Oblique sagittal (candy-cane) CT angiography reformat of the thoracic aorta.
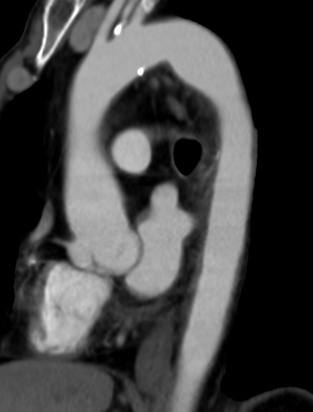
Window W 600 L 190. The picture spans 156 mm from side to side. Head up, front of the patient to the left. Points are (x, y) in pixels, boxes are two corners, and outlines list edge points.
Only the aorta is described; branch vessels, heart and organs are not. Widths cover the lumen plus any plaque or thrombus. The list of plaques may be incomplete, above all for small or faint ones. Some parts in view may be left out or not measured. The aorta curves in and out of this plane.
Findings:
Aorta from the ascending part to the descending thoracic part outline (140, 13) (185, 13) (218, 33) (235, 58) (255, 126) (245, 253) (221, 347) (195, 411) (165, 406) (218, 149) (212, 108) (166, 67) (140, 75) (112, 105) (102, 138) (134, 227) (127, 250) (69, 247) (61, 204) (72, 73) (88, 48): no aneurysm, dissection or stenosis, up to about 31 mm wide on this picture.
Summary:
No aneurysm, dissection or stenosis here.